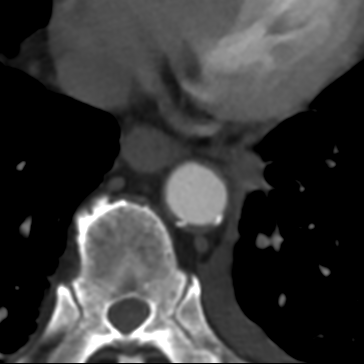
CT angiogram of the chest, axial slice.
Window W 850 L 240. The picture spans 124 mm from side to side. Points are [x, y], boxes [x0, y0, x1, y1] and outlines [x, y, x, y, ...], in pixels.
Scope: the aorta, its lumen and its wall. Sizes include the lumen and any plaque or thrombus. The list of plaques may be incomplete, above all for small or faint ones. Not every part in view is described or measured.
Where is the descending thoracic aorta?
[164, 162, 233, 230].
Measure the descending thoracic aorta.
26 x 22 mm.
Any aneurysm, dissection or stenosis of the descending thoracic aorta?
No aneurysm, dissection or stenosis.
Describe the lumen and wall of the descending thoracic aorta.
Lumen: near 360 HU. Non-calcified wall material: [229, 210], on the left side, about 10 HU. Calcified plaque: [218, 219], on the left posterior side.